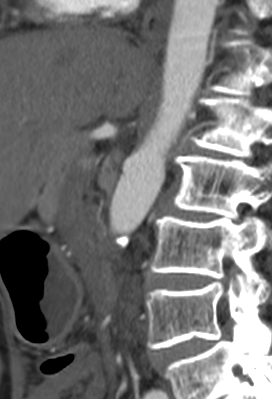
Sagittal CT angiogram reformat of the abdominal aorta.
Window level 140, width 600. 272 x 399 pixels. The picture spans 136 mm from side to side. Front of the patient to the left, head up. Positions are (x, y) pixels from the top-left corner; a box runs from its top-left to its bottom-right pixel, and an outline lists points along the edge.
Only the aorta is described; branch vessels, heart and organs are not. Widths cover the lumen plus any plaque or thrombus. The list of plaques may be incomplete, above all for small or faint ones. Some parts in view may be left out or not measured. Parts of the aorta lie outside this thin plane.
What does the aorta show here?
Aorta from the descending thoracic part to the abdominal part: outline (176, 0) (218, 0) (205, 46) (203, 71) (179, 130) (163, 155) (164, 178) (155, 198) (141, 221) (126, 233) (128, 241) (117, 241) (121, 233) (111, 225) (111, 203) (121, 175) (125, 173) (123, 166) (127, 158) (138, 151) (150, 130) (154, 129) (164, 100) (164, 64)
- finding: not aneurysmal, dissected or narrowed
- size: up to about 20 mm wide on this picture
- calcified plaque: (123, 240)